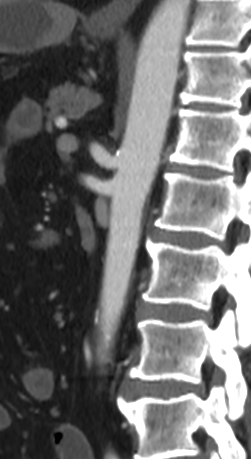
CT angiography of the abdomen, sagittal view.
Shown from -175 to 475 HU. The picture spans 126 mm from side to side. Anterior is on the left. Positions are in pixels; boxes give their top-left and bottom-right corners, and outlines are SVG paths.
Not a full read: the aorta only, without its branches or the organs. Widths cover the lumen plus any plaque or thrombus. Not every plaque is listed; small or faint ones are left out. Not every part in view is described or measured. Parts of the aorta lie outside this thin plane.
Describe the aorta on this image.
Aorta from the descending thoracic part to the abdominal part outline M167 0H188L169 114L158 162L142 201L144 214L127 304L120 316L110 361L97 366L93 361L94 316L97 314L104 251L110 242L106 233L113 201L104 188L118 172L114 160L124 145L144 38Z: not aneurysmal, dissected or narrowed, greatest width here about 20 mm. Non-calcified wall material: (x=100, y=300); (x=103, y=277); (x=103, y=350). Calcified plaque: (x=118, y=153).